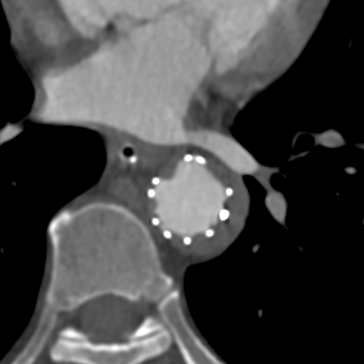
CT angiography of the chest, axial slice.
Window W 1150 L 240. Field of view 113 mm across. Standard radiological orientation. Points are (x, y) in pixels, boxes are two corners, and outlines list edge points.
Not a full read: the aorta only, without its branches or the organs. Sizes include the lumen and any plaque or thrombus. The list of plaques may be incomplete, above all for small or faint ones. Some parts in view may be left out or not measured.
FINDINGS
Descending thoracic aorta (154, 158)-(248, 254): dissection, with two lumens, measuring 30 by 28 mm. True lumen: (187, 200), on the right side. False lumen: outline (207, 158) (224, 162) (233, 171) (246, 191) (248, 210) (224, 247) (208, 254) (195, 254) (183, 245) (193, 244) (193, 238) (200, 233) (212, 238) (212, 228) (219, 220) (234, 223) (219, 202) (234, 193) (211, 170) (204, 169), on the left side, near 70 HU. Bright stent struts ring the lumen.
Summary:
Dissection of the descending thoracic aorta.